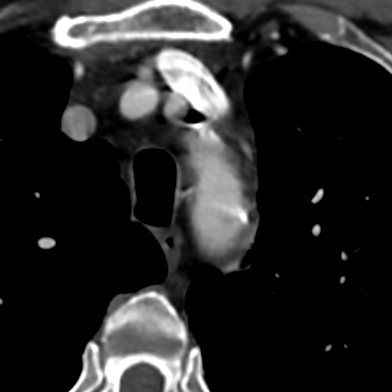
Transverse CT angiogram image through the upper chest.
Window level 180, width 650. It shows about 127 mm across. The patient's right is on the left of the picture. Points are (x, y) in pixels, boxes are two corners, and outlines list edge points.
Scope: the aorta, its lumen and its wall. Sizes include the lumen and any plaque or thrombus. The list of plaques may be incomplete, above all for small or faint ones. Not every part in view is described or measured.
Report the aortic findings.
Aortic arch outline (204, 154) (214, 154) (227, 167) (237, 181) (239, 204) (248, 213) (248, 227) (224, 240) (214, 240) (197, 223) (199, 159): no aneurysm, dissection or stenosis, cut off-center by this plane. Calcified plaque: (243, 216).